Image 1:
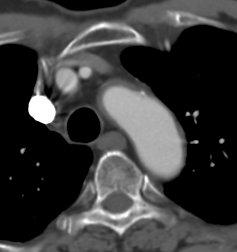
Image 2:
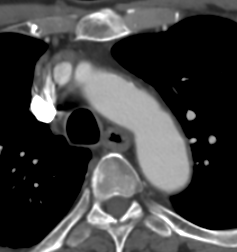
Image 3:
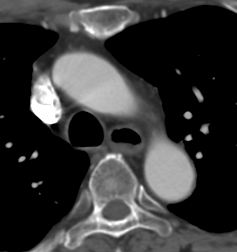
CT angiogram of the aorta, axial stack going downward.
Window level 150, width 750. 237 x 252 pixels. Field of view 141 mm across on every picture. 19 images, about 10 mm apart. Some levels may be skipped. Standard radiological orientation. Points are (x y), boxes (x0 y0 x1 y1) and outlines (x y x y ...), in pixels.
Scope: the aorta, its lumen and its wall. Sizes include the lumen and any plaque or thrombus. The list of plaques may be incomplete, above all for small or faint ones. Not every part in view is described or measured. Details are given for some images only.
Image 2. Aortic arch outline (80 64 87 64 93 71 115 75 126 83 131 83 150 96 170 119 182 140 187 160 187 178 181 185 164 189 147 177 138 158 135 132 107 117 94 106 83 84 76 78): no aneurysm, dissection or stenosis, seen along its length, about 28 mm in width.
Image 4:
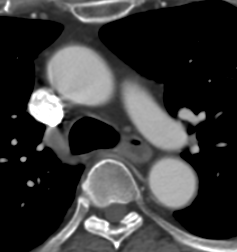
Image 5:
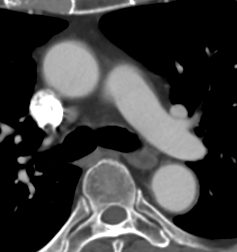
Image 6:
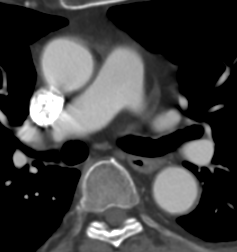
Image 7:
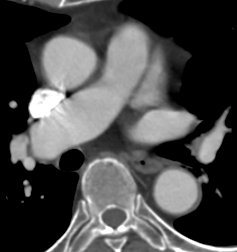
Image 7. Proximal ascending aorta (44 38 95 91): single lumen, without aneurysm or stenosis, 31 x 30 mm. Descending aorta (152 164 202 213): single lumen, without aneurysm or stenosis, diameter about 30 mm. Lumen: (175 191). Non-calcified plaque or thrombus: (190 172), on the left anterior side.
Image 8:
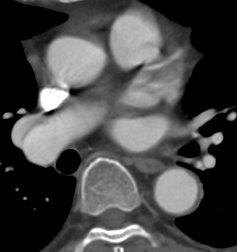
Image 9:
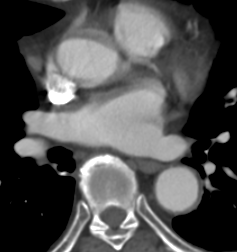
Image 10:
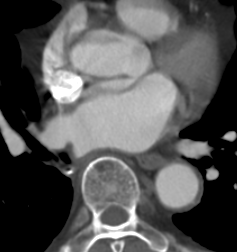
Image 8. Proximal ascending aorta (49 38 103 90): no aneurysm, dissection or stenosis, measuring 34 by 29 mm. Descending aorta (152 164 202 213): single lumen, without aneurysm or stenosis, about 30 mm across. Lumen: (175 191). Non-calcified plaque or thrombus: (191 173), on the anterior side.
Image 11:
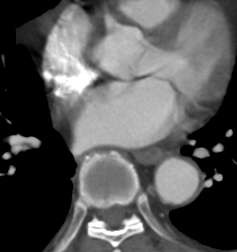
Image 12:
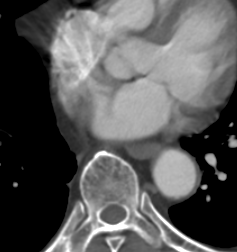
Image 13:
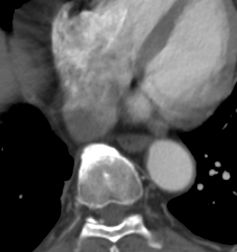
Image 13. Descending aorta (145 142 195 192): mild dilatation, about 31 mm across. Lumen: (170 166). Non-calcified plaque or thrombus: (154 183), on the right posterior side; (191 158), on the left side.
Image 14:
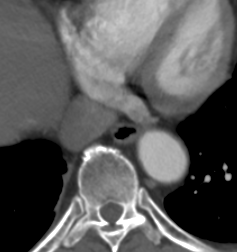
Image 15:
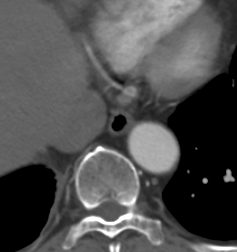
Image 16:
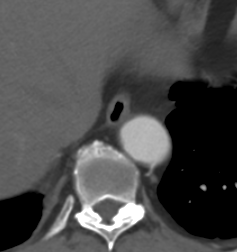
Image 15. Descending aorta (131 124 176 171): single lumen, without aneurysm or stenosis, short axis about 25 mm (oblique cut).
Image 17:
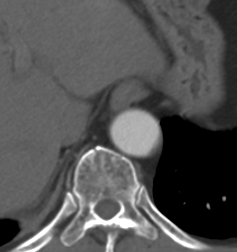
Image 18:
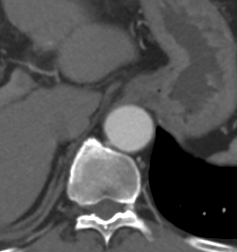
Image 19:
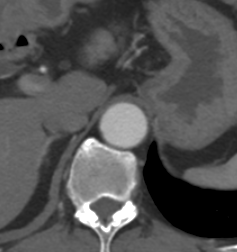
Image 18. Aorta (106 107 151 149): not aneurysmal, dissected or narrowed, measuring 28 by 26 mm.
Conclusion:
Mild dilatation of the descending aorta, seen on image 13. No dissection or stenosis on these images. Atherosclerosis, with non-calcified plaque or thrombus.